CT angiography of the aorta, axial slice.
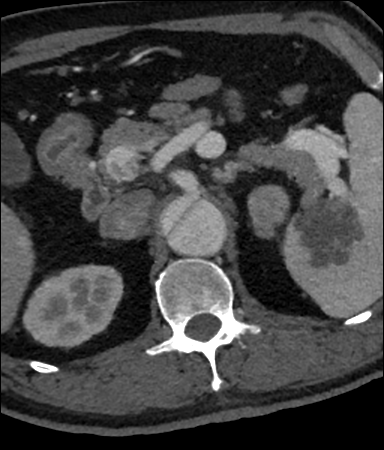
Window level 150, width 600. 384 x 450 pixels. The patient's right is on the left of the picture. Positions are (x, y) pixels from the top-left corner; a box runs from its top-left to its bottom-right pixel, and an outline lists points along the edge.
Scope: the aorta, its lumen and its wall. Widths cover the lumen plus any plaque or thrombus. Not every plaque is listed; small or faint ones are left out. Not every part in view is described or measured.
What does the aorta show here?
Aorta (156, 174)-(228, 257): dissection, with two lumens. True lumen: (172, 215), along the right anterior wall, near 220 HU. False lumen: outline (205, 197) (222, 214) (228, 233) (221, 243) (221, 248) (212, 255) (194, 257) (184, 252) (180, 254) (168, 243) (170, 232) (192, 206) (200, 198), along the left posterior wall, near 210 HU.